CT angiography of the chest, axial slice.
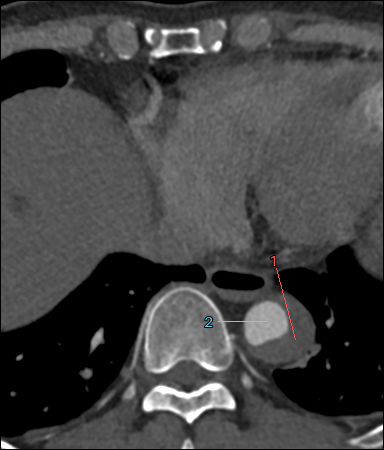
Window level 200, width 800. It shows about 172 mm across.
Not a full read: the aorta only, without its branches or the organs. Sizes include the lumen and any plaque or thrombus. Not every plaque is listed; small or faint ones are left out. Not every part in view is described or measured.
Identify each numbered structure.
1. Wall thickening in the descending aorta.
2. Lumen of the descending aorta.
Non-enhancing wall thickening of the descending aorta.